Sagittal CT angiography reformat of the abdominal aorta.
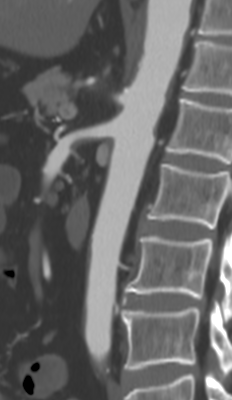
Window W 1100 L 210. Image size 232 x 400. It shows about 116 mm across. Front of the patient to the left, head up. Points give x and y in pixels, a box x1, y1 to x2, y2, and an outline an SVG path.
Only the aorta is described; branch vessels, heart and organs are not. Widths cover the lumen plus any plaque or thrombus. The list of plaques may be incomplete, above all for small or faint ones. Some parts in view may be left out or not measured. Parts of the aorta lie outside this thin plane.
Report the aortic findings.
[{"segment": "aorta from the descending thoracic part to the abdominal part", "location": "outline M148 0H195L194 13L183 35L188 41L176 63L180 69L171 77L170 98L156 120L154 142L120 247L109 348H91L85 336L86 260L109 173L114 120L123 109L121 85L133 81L144 53Z", "finding": "no aneurysm, dissection or stenosis", "size": "greatest width here about 21 mm", "non-calcified plaque or thrombus": "(x=168, y=95)"}]